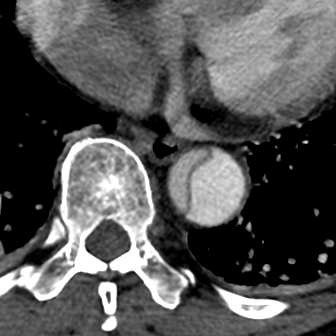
Axial CT angiogram image of the chest.
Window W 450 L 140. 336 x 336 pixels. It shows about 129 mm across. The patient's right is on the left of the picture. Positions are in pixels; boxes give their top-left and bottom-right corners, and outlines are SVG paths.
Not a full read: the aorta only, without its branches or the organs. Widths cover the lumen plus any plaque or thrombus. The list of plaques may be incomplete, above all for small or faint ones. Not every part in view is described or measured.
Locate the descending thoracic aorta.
Outline M211 151L225 153L239 167L244 190L239 205L222 221L198 223L190 220L172 197L170 181L174 167L185 154Z.
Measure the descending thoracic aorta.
About 28 mm across.
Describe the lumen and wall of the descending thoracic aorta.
True lumen: outline M185 159L190 167L185 174H180L185 177L182 184L185 186V207H181L179 200L172 197L170 181L174 167L179 160Z, along the right wall, near 190 HU. False lumen: outline M214 151L225 153L239 167L244 190L239 205L222 221L198 223L187 216L191 209V176L198 167L212 159Z, along the left wall, about 260 HU.
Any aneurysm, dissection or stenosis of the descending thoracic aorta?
Dissection, with two lumens.